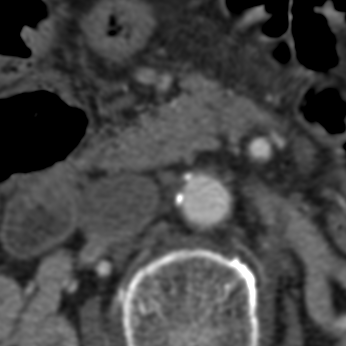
CT angiogram of the abdomen, axial slice.
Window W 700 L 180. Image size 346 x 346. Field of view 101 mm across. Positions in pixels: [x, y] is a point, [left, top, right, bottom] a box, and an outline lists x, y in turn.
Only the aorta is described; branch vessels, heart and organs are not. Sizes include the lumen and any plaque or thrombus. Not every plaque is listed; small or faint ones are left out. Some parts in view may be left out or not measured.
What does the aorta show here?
Abdominal aorta [174, 174, 228, 224]: single lumen, without aneurysm or stenosis, measuring 16 by 14 mm. Lumen: outline [199, 175, 214, 179, 228, 193, 228, 210, 209, 224, 195, 222, 185, 214, 185, 187], near 280 HU. Calcified plaque: [179, 198], along the right wall.